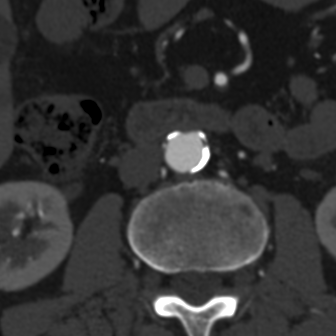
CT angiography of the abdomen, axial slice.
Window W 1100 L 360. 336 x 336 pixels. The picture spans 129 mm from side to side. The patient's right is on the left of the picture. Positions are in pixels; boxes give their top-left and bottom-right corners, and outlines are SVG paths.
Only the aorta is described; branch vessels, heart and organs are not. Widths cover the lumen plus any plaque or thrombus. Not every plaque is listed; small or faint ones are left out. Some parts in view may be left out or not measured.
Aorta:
Abdominal aorta outline M173 129L185 132L203 130L207 135L210 160L201 171L180 173L166 162L162 140Z: no aneurysm, dissection or stenosis, 20 x 17 mm. Patent lumen: (x=183, y=153). Calcified plaque: (x=171, y=136), along the right anterior wall; (x=206, y=155), along the left wall.
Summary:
No aneurysm, dissection or stenosis here. Atherosclerosis, with aortic wall calcification.